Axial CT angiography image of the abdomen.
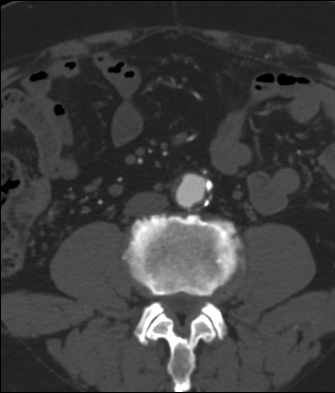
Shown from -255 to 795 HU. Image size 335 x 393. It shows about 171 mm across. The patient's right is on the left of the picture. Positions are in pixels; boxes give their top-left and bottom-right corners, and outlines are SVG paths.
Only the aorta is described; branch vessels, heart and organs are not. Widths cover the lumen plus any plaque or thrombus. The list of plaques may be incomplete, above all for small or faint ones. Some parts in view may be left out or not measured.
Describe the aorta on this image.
Abdominal aorta: x1=173 y1=174 x2=211 y2=209
- finding: no aneurysm, dissection or stenosis
- size: measuring 20 by 18 mm
- patent lumen: (x=191, y=190)
- wall calcification: (x=208, y=185), along the left wall